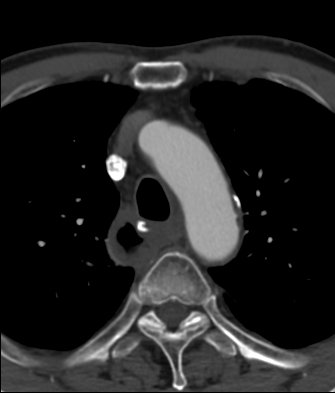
CT angiogram of the upper chest, axial slice.
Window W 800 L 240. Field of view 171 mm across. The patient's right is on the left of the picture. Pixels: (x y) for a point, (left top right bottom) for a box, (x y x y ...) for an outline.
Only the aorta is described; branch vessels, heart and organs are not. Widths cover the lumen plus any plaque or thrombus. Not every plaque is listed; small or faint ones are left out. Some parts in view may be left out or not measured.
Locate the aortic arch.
Outline (153 121 179 126 197 136 213 155 228 193 239 201 235 210 237 240 220 260 209 260 191 245 178 196 140 147 140 130).
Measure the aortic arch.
Seen along its length, about 27 mm in width.
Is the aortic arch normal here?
No aneurysm, dissection or stenosis.
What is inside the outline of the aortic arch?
Contrast-filled lumen: near 350 HU. Calcified plaque: (236 198).